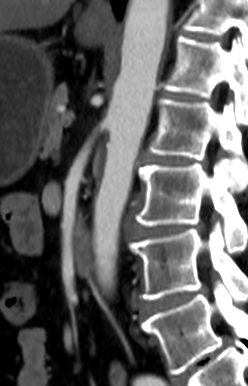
Sagittal CT angiogram reformat of the abdominal aorta.
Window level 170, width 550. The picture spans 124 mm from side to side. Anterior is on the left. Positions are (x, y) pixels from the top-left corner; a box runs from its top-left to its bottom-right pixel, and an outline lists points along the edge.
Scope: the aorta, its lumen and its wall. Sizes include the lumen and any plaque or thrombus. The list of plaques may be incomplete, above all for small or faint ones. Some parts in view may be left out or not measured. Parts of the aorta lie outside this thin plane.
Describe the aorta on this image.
[{"segment": "aorta from the descending thoracic part to the abdominal part", "location": "outline (128, 0) (171, 0) (171, 26) (158, 83) (151, 95) (146, 133) (132, 163) (134, 177) (120, 236) (116, 240) (111, 283) (104, 283) (91, 236) (91, 213) (108, 134) (104, 127) (105, 118) (121, 72) (120, 40)", "finding": "no aneurysm, dissection or stenosis", "size": "up to about 23 mm wide on this picture", "non-calcified plaque or thrombus": "(100, 177); (162, 56); (169, 20)"}]